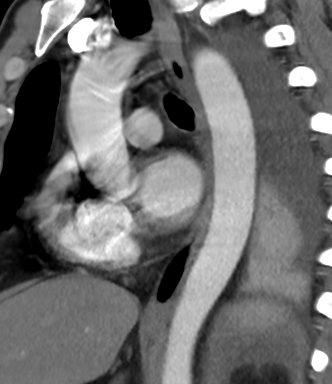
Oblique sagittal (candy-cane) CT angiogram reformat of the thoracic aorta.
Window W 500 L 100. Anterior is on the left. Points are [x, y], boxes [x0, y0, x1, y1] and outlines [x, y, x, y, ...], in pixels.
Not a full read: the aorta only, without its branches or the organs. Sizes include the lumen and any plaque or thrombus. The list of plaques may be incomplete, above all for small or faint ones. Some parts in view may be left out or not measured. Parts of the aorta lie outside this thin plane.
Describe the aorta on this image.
Ascending aorta outline [124, 43, 133, 43, 141, 53, 126, 77, 116, 131, 130, 157, 82, 158, 78, 151, 81, 139, 74, 127, 78, 123, 71, 120, 71, 87, 80, 55, 97, 51, 100, 45, 116, 49]: no aneurysm, dissection or stenosis.
Aorta from the descending thoracic part to the diaphragm outline [205, 51, 216, 53, 229, 67, 240, 87, 254, 129, 251, 131, 254, 153, 252, 210, 231, 273, 201, 318, 192, 339, 189, 383, 164, 383, 173, 319, 193, 266, 205, 246, 215, 207, 215, 140, 213, 131, 209, 130, 211, 125, 196, 77, 196, 58]: not aneurysmal, dissected or narrowed.